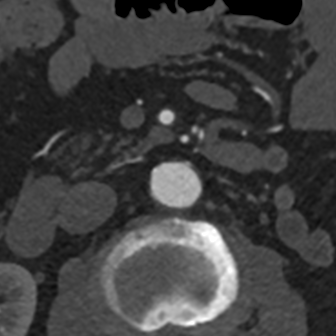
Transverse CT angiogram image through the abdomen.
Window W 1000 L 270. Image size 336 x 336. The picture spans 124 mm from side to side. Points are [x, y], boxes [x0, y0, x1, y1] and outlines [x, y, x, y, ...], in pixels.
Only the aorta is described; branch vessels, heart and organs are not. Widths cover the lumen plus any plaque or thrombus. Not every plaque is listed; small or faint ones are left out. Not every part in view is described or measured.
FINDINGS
Abdominal aorta [148, 161, 198, 206]: single lumen, without aneurysm or stenosis, 19 x 17 mm.
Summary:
No aneurysm, dissection or stenosis here.